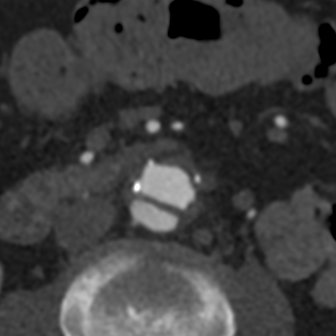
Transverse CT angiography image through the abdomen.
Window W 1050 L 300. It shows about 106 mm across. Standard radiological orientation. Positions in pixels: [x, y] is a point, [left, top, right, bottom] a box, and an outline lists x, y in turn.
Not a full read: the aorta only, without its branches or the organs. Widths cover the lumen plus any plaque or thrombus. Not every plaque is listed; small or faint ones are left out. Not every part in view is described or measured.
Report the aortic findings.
[{"segment": "abdominal aorta", "location": "[128, 162, 202, 231]", "finding": "dissection, with two lumens", "size": "measuring 24 by 22 mm", "true lumen": "outline [148, 162, 178, 166, 187, 173, 195, 199, 184, 210, 145, 196, 138, 178], on the anterior side", "false lumen": "outline [133, 203, 150, 213, 174, 215, 179, 210, 193, 213, 194, 217, 178, 229, 152, 231, 132, 217], on the posterior side, about 420 HU", "non-calcified wall material": "[194, 207], on the left side, near 50 HU", "wall calcification": "[137, 187], on the right side"}]